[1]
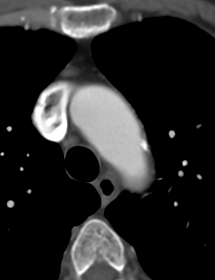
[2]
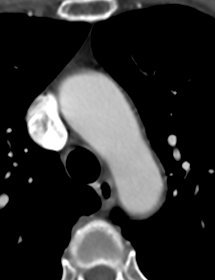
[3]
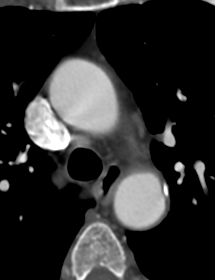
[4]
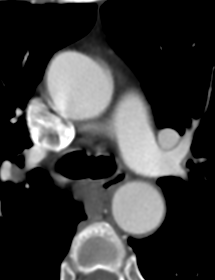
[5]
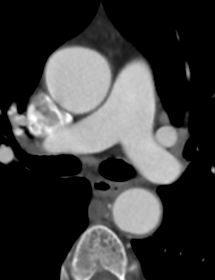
Consecutive axial CT angiogram images running from head to feet.
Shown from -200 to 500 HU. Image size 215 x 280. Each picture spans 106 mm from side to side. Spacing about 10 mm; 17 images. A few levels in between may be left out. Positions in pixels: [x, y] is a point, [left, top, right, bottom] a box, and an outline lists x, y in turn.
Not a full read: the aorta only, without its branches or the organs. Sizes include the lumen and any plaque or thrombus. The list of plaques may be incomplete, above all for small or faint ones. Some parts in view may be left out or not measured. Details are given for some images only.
Image 4. Ascending aorta [48, 52, 111, 118]: not aneurysmal, dissected or narrowed, about 32 mm across. Descending aorta [113, 183, 162, 232]: single lumen, without aneurysm or stenosis, measuring 25 by 24 mm.
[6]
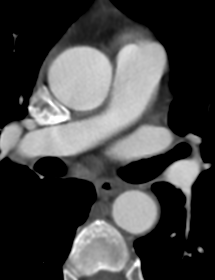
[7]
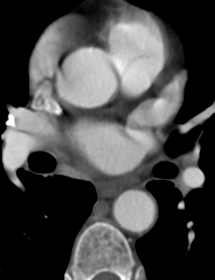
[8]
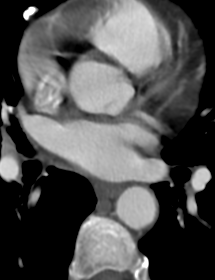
Image 8. Descending aorta [117, 188, 153, 226]: no aneurysm, dissection or stenosis, diameter about 19 mm.
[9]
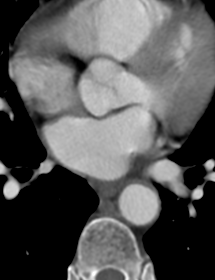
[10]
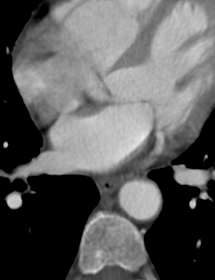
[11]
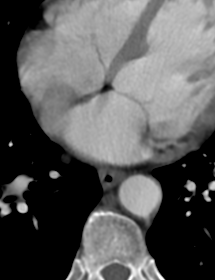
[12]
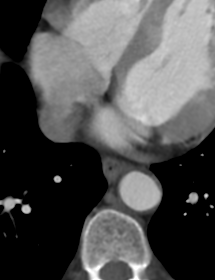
Image 11. Descending aorta [122, 178, 159, 215]: no aneurysm, dissection or stenosis, measuring 19 by 18 mm.
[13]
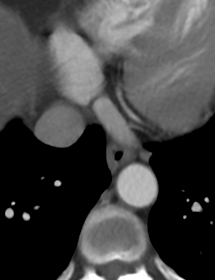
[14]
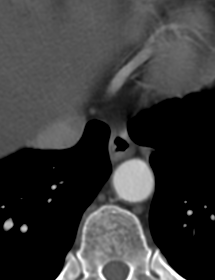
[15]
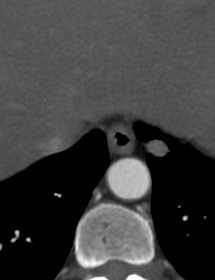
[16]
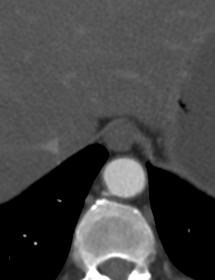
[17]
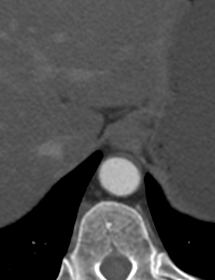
Image 15. Aorta [109, 160, 148, 197]: no aneurysm, dissection or stenosis, 20 x 19 mm.
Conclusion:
No aneurysm, dissection or stenosis on these images. Atherosclerosis, with calcified and non-calcified wall material.